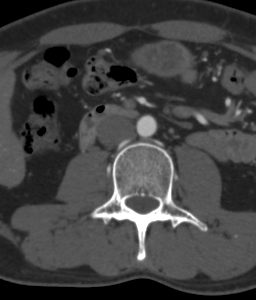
Axial CT angiography image of the abdomen.
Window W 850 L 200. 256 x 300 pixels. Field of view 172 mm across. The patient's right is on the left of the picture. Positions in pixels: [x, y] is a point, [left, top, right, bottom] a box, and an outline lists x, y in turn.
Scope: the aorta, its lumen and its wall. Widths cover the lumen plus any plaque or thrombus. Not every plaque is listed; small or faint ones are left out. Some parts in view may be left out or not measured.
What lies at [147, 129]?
Patent lumen of the abdominal aorta.
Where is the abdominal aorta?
[138, 117, 154, 135].
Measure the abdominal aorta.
About 12 mm across.
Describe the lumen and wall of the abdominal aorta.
Patent lumen: near 360 HU.
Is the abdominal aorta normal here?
Unremarkable.